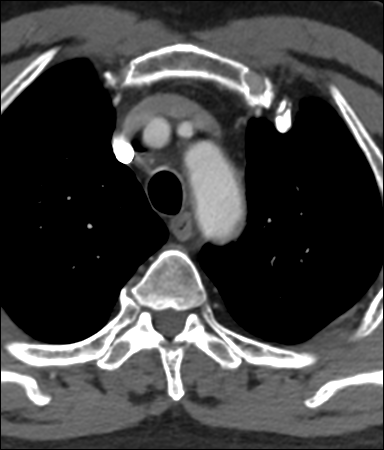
CT angiography of the upper chest, axial slice.
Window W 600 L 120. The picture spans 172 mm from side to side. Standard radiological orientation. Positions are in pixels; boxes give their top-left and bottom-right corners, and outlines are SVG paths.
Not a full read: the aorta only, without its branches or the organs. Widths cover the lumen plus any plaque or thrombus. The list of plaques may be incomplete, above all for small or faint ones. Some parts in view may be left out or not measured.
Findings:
Aortic arch outline M198 143H211L218 149L233 171L239 189L240 218L226 237H207L195 216V197L189 168L186 165V152Z: not aneurysmal, dissected or narrowed, seen along its length, about 20 mm in width. Patent lumen: about 240 HU.
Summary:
No aneurysm, dissection or stenosis here.